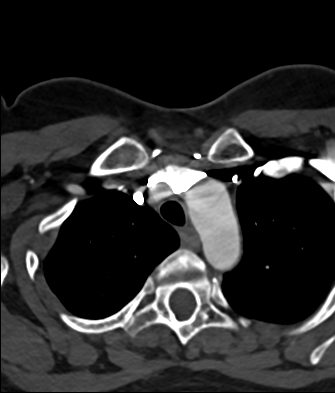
Transverse CT angiography image through the upper chest.
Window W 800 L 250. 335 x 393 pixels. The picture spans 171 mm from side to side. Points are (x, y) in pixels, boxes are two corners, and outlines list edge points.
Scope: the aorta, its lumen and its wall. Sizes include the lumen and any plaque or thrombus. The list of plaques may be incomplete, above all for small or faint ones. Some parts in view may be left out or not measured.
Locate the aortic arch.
Outline (210, 181) (218, 181) (223, 185) (237, 225) (237, 255) (224, 268) (218, 268) (208, 259) (203, 241) (191, 219) (189, 205) (186, 202) (186, 194) (191, 189).
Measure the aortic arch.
Cut lengthwise, about 21 mm wide.
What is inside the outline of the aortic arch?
Patent lumen: near 400 HU.
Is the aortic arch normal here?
Not aneurysm-sized on this cut, with no dissection or stenosis.